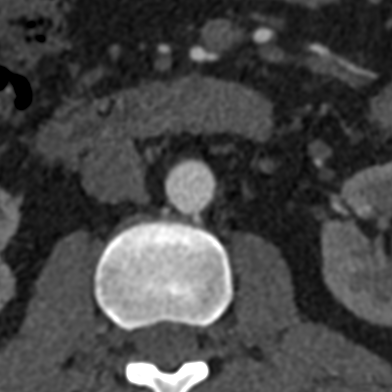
CT angiogram of the abdomen, axial slice.
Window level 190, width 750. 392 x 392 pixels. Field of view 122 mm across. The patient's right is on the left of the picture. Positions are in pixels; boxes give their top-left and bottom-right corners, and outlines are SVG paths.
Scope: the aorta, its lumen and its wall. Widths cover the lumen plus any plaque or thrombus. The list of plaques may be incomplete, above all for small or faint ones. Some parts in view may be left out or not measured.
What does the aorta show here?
Abdominal aorta: x1=167 y1=163 x2=212 y2=212
- finding: unremarkable
- size: measuring 16 by 14 mm